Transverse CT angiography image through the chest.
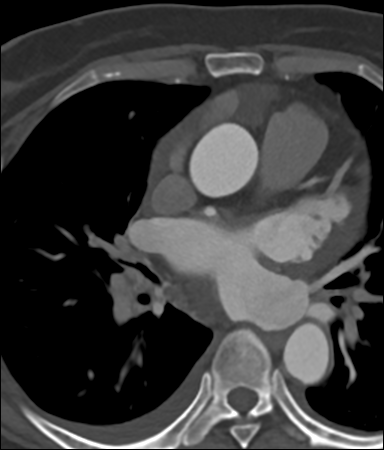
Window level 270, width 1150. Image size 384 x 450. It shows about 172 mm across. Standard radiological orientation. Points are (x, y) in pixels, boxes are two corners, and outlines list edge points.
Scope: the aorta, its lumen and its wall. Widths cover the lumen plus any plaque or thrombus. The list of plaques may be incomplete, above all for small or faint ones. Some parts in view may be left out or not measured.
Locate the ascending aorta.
Outline (224, 123) (236, 123) (251, 135) (257, 146) (258, 160) (254, 173) (245, 185) (230, 194) (210, 197) (203, 194) (192, 182) (189, 162) (197, 144) (212, 129).
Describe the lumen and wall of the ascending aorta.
Patent lumen: about 430 HU.
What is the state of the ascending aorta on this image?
Not aneurysmal, dissected or narrowed.
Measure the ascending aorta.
About 28 mm wide, cut at a slant.
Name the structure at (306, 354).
Patent lumen of the descending aorta.
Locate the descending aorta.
Outline (303, 323) (319, 323) (329, 347) (327, 367) (324, 374) (314, 383) (302, 383) (284, 368) (285, 344) (291, 333).
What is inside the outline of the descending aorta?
Patent lumen: about 420 HU.
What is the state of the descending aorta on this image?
Unremarkable.
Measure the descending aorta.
Short axis about 20 mm (oblique cut).